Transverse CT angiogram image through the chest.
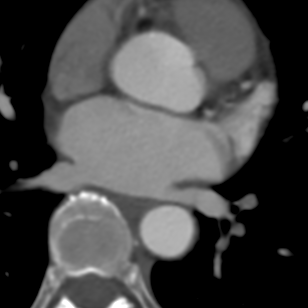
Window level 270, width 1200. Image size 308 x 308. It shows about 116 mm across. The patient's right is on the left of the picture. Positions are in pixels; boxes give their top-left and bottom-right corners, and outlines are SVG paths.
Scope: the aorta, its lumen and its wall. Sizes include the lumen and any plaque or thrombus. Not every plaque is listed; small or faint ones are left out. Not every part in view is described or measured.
FINDINGS
Proximal ascending aorta outline M148 34H164L189 50L191 68L200 84V96L193 107L172 109L139 99L117 82L116 62L119 54L138 37Z: unremarkable, about 26 mm wide, cut at a slant.
Descending aorta outline M158 206H178L185 209L193 221L189 244L175 256L153 253L142 242L140 222L148 211Z: unremarkable, about 20 mm across.
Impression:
Normal aorta here.